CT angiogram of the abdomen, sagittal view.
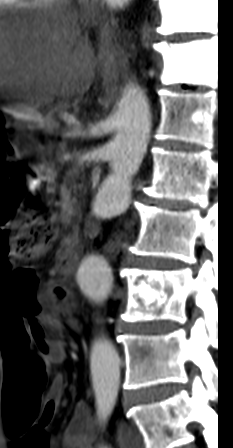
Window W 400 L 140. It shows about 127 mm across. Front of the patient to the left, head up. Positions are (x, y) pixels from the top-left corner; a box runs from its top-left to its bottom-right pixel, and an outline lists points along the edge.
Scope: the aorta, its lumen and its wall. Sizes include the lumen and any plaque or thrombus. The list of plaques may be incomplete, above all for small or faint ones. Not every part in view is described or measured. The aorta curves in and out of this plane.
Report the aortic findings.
Aorta from the diaphragm to the abdominal part outline (129, 84) (138, 85) (149, 106) (149, 138) (138, 168) (130, 179) (130, 203) (118, 215) (100, 217) (93, 211) (93, 202) (98, 194) (98, 188) (112, 172) (112, 166) (108, 160) (110, 140) (115, 137) (115, 133) (110, 127) (111, 115) (117, 109) (124, 89): not aneurysmal, dissected or narrowed, greatest width here about 21 mm.
Abdominal aorta (77, 255)-(112, 302): no aneurysm, dissection or stenosis, up to about 18 mm wide on this picture.
Abdominal aorta (90, 338)-(120, 397): not aneurysmal, dissected or narrowed, greatest width here about 16 mm.